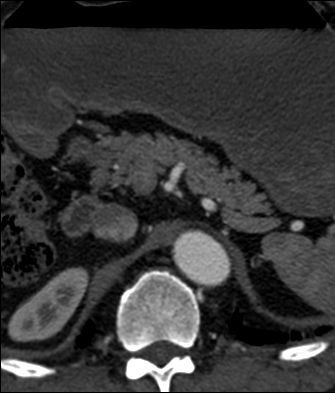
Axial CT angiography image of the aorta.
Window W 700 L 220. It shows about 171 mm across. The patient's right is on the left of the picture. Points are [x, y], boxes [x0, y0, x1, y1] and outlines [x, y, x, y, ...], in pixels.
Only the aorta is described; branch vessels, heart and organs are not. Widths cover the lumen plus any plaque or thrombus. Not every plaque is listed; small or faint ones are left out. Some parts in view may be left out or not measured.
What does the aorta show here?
[{"segment": "aorta", "location": "[176, 233, 227, 283]", "finding": "single lumen, without aneurysm or stenosis", "size": "short axis about 22 mm (oblique cut)"}]